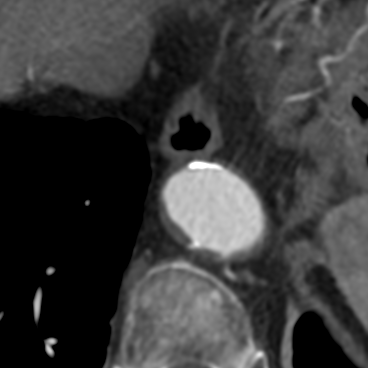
Transverse CT angiography image through the aorta.
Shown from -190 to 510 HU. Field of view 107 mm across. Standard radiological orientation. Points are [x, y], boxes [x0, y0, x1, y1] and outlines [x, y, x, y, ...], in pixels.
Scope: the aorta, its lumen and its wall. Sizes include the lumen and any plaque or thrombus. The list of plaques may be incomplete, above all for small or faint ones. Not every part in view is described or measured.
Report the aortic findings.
[{"segment": "aorta", "location": "[160, 161, 265, 259]", "finding": "no aneurysm, dissection or stenosis", "size": "about 26 mm wide, cut at a slant", "patent lumen": "outline [196, 172, 237, 177, 251, 191, 261, 212, 261, 230, 248, 245, 223, 254, 194, 239, 170, 215, 165, 198, 167, 184, 177, 175]", "non-calcified wall material": "outline [162, 198, 169, 215, 192, 238, 187, 245, 183, 246, 163, 222], on the right side; [209, 254], on the posterior side; outline [261, 231, 265, 232, 265, 240, 255, 252, 241, 259, 229, 259, 233, 250, 248, 246], on the left posterior side", "wall calcification": "[200, 165], on the anterior side"}]